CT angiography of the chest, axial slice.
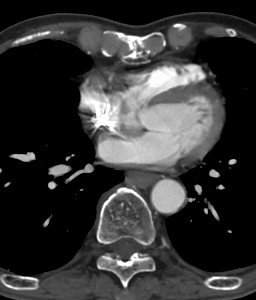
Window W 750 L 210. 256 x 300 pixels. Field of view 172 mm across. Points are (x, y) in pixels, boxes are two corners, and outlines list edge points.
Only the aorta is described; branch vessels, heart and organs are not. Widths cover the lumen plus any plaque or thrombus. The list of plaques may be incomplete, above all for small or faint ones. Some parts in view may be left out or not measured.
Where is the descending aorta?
(152, 180)-(183, 211).
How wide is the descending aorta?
Measuring 22 by 21 mm.
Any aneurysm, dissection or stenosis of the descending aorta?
No aneurysm, dissection or stenosis.
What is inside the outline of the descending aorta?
Patent lumen: near 390 HU.